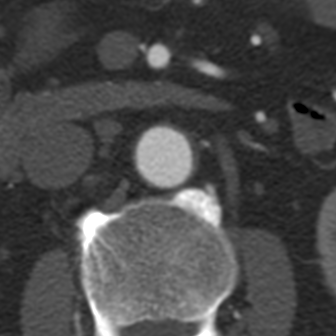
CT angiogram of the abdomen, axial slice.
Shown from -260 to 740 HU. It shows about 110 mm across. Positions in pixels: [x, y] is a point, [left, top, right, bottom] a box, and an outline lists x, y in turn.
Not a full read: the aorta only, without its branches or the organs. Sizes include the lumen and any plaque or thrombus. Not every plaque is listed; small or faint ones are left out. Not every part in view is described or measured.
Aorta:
Abdominal aorta [137, 127, 198, 185]: no aneurysm, dissection or stenosis, measuring 21 by 19 mm.
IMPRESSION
No aneurysm, dissection or stenosis here.